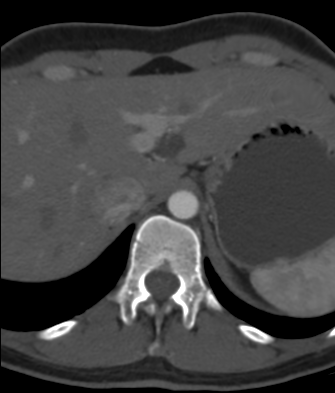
Axial CT angiography image of the aorta.
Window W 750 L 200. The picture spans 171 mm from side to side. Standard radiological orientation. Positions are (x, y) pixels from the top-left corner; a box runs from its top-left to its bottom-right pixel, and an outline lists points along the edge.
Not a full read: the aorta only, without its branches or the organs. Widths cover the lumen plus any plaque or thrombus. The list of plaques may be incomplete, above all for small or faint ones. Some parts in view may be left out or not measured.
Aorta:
Aorta outline (177, 193) (188, 193) (195, 199) (194, 211) (189, 216) (177, 216) (170, 210) (170, 198): unremarkable, measuring 14 by 12 mm.
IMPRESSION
Normal aorta here.